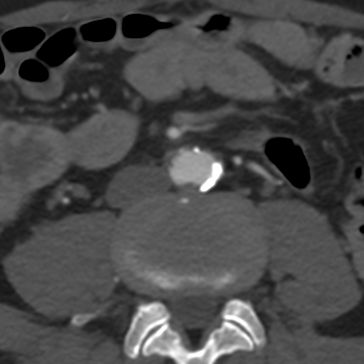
Transverse CT angiography image through the abdomen.
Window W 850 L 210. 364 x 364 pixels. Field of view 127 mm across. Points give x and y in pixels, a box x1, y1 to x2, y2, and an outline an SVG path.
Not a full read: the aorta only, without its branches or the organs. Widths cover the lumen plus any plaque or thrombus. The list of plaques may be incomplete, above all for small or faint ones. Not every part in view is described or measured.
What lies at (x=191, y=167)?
Patent lumen of the abdominal aorta.
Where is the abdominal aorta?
Outline M191 147L208 151L220 163V177L208 191L176 185L169 176L168 159L178 149Z.
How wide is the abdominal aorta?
About 15 mm wide, cut at a slant.
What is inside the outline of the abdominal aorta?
Patent lumen: outline M189 150L193 153L205 151L213 158L209 173L197 185L191 181L178 183L169 174L173 160Z. Calcified plaque: (x=196, y=150), along the anterior wall; (x=210, y=182), along the left posterior wall.
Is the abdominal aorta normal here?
Single lumen, without aneurysm or stenosis.